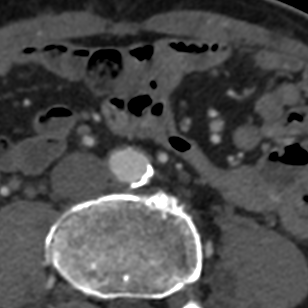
Axial CT angiography image of the abdomen.
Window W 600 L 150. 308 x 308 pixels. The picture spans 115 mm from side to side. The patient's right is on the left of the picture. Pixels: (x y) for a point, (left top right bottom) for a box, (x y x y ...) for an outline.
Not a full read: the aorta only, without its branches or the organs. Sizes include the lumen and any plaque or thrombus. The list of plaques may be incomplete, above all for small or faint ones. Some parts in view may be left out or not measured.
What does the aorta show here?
Abdominal aorta (110 148 152 188): not aneurysmal, dissected or narrowed, short axis about 13 mm (oblique cut). Contrast-filled lumen: outline (126 148 147 157 147 168 137 181 120 181 110 169 110 155). Wall calcification: (150 171), along the left posterior wall.